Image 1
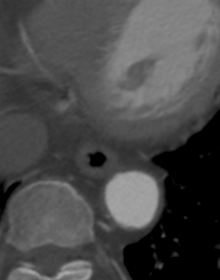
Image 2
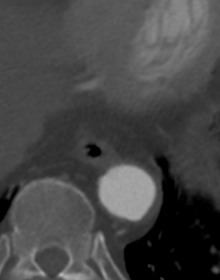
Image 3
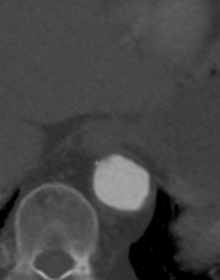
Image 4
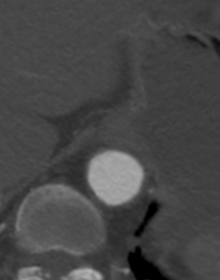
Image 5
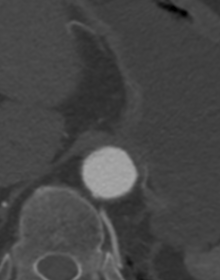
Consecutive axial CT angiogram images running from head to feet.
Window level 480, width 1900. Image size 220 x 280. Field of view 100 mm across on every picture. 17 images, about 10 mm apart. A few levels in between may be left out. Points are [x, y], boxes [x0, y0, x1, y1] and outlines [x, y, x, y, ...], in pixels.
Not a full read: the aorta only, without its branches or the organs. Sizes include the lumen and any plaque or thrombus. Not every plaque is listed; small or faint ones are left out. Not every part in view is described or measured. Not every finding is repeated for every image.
Image 3. Aorta [93, 153, 154, 216]: single lumen, without aneurysm or stenosis, diameter about 28 mm.
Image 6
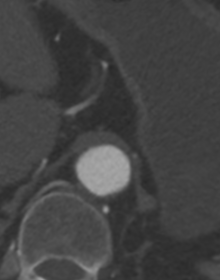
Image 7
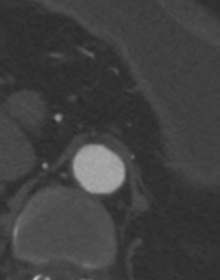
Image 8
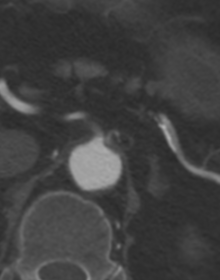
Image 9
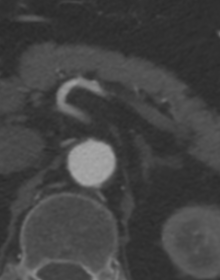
Image 6. Aorta [75, 144, 130, 195]: no aneurysm, dissection or stenosis, about 25 mm across.
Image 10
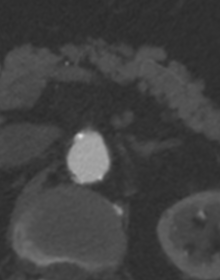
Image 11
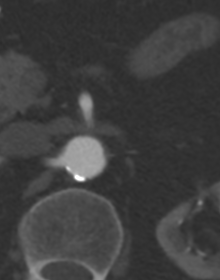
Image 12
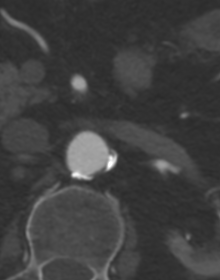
Image 11. Abdominal aorta [59, 136, 105, 182]: single lumen, without aneurysm or stenosis, about 21 mm across. Contrast-filled lumen: [86, 153]. Wall calcification: [77, 177], along the right posterior wall.
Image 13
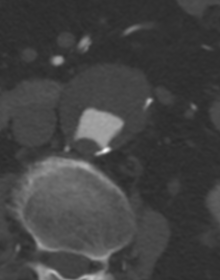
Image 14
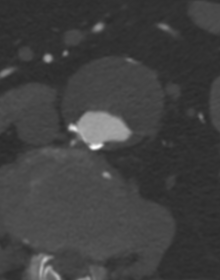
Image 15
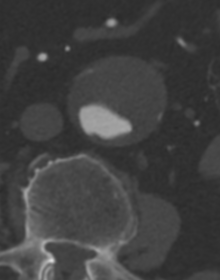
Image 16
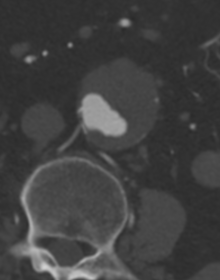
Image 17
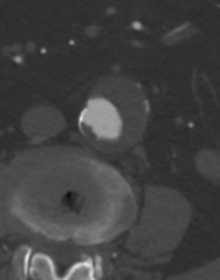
Image 13. Abdominal aorta [59, 66, 151, 155]: aneurysmal dilatation, short axis about 37 mm (oblique cut). Contrast-filled lumen: [98, 126], on the posterior side. Non-calcified plaque or thrombus: [116, 89], around most of the circumference. Wall calcification: [105, 150], on the posterior side.
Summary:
Aneurysm of the abdominal aorta, seen from images 13 to 17, widest on image 15 (short axis about 40 mm). Calcified plaque and non-calcified plaque or thrombus.